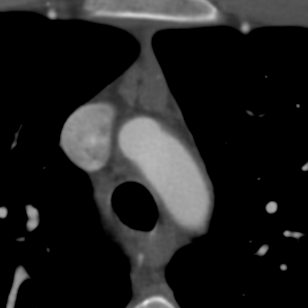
Transverse CT image through the upper chest.
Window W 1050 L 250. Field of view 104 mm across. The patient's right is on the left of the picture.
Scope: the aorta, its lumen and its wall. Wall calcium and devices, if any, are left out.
The image passes through the aortic arch.
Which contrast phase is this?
Contrast-enhanced, arterial phase. Attenuation in the aorta is near 420 HU.
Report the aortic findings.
Normal aorta.